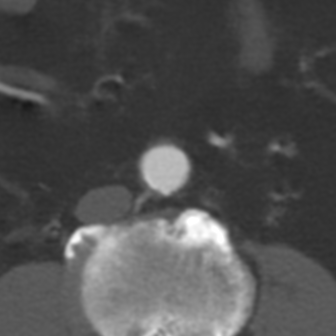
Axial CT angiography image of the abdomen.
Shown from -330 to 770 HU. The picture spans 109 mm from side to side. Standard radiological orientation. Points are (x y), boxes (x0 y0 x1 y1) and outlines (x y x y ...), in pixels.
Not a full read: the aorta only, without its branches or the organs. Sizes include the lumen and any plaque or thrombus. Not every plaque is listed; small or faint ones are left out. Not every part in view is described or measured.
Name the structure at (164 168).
Contrast-filled lumen of the abdominal aorta.
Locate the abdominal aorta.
Outline (160 144 173 144 187 156 189 163 185 182 173 194 153 190 141 176 141 157).
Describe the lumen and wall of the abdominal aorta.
Contrast-filled lumen: about 460 HU.
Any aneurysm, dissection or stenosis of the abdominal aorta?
No aneurysm, dissection or stenosis.
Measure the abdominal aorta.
17 x 16 mm.